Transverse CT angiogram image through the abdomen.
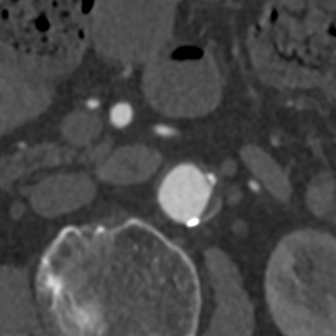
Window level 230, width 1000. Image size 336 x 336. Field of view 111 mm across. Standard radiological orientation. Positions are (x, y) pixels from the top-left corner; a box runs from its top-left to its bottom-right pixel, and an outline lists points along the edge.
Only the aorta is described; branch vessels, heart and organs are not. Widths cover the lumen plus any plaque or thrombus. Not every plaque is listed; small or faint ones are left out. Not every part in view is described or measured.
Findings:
Abdominal aorta (156, 156)-(222, 226): no aneurysm, dissection or stenosis, 23 x 22 mm. Patent lumen: outline (180, 164) (191, 164) (201, 172) (209, 188) (209, 197) (202, 210) (190, 212) (178, 221) (162, 208) (158, 192) (166, 174). Non-calcified wall material: outline (186, 156) (203, 158) (210, 164) (207, 174) (185, 163), on the anterior side; outline (205, 177) (213, 186) (222, 187) (220, 207) (213, 208) (209, 214) (204, 213) (204, 207) (212, 187) (204, 182), on the left side. Wall calcification: (193, 222), along the posterior wall.
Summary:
No aneurysm, dissection or stenosis here. Atherosclerosis, with calcified and non-calcified wall material.